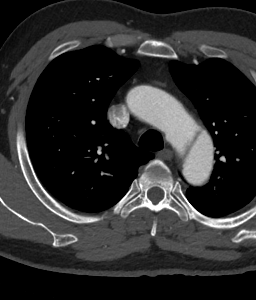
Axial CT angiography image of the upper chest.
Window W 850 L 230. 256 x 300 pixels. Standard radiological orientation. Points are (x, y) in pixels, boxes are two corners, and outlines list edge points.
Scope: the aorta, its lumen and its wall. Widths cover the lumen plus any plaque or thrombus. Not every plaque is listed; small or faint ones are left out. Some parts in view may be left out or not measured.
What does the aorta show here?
Aortic arch outline (141, 85) (160, 89) (172, 96) (182, 105) (196, 124) (205, 130) (210, 137) (213, 148) (213, 163) (207, 179) (201, 184) (190, 183) (185, 178) (182, 172) (184, 158) (179, 155) (165, 138) (165, 133) (152, 124) (134, 115) (128, 108) (126, 97) (129, 91) (134, 87): partly dissected. True lumen: outline (141, 85) (160, 89) (172, 96) (182, 105) (196, 124) (200, 126) (193, 138) (193, 141) (191, 142) (192, 143) (187, 146) (182, 156) (179, 155) (175, 148) (165, 138) (165, 133) (163, 131) (140, 119) (128, 108) (126, 97) (129, 91) (134, 87). False lumen: outline (201, 128) (205, 130) (210, 137) (213, 148) (213, 162) (207, 179) (201, 184) (193, 184) (185, 178) (182, 170) (184, 159) (198, 134) (201, 132), near 400 HU.